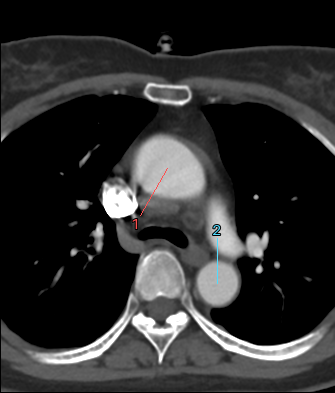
CT angiogram of the chest, axial slice.
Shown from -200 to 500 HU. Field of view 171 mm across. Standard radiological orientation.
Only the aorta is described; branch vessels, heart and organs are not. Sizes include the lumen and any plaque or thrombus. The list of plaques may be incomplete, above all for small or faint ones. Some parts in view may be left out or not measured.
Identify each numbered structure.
1. Contrast-filled lumen of the ascending aorta.
2. Contrast-filled lumen of the descending aorta.
No aneurysm, dissection or stenosis here.